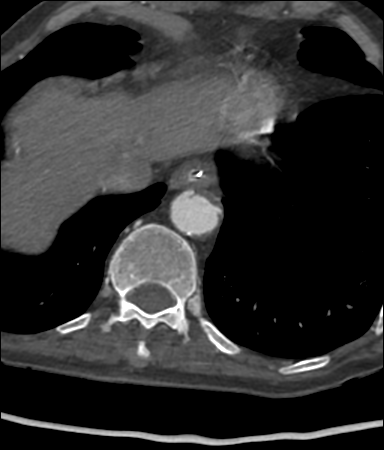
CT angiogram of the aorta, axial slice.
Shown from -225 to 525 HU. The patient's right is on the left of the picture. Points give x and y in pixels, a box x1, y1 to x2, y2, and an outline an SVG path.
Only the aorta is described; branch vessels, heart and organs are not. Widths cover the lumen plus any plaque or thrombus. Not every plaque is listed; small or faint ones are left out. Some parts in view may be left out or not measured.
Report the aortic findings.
Aorta outline M189 189H195L207 201H218L221 204L215 224L200 236H189L183 233L173 220L174 201Z: no aneurysm, dissection or stenosis. Non-calcified plaque or thrombus: (x=216, y=204), on the left side. Wall calcification: (x=189, y=233), along the posterior wall.